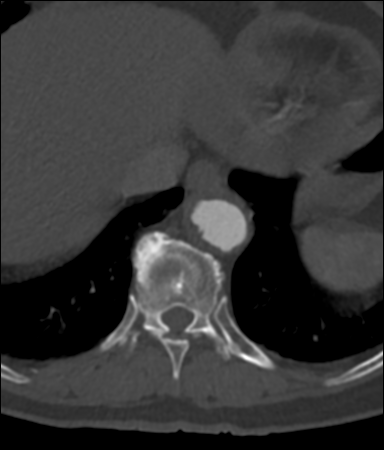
Axial CT angiography image of the chest.
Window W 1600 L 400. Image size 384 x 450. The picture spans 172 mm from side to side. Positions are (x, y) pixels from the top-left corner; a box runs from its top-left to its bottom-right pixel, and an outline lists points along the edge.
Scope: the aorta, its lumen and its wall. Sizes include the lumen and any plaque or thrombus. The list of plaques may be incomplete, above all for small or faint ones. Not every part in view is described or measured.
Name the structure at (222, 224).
Lumen of the descending thoracic aorta.
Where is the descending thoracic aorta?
(185, 188)-(251, 251).
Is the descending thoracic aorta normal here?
No aneurysm, dissection or stenosis.
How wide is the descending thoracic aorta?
About 30 mm across.
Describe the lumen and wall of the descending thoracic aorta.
Lumen: outline (214, 200) (225, 201) (235, 206) (245, 221) (245, 236) (230, 249) (222, 249) (204, 239) (204, 233) (192, 219) (201, 201). Non-calcified plaque or thrombus: (208, 195), along the right anterior wall, near 40 HU.